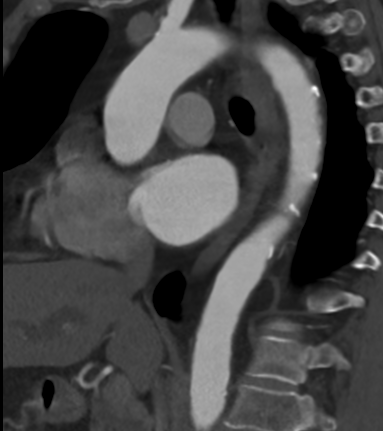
CT angiogram, oblique sagittal view along the aortic arch.
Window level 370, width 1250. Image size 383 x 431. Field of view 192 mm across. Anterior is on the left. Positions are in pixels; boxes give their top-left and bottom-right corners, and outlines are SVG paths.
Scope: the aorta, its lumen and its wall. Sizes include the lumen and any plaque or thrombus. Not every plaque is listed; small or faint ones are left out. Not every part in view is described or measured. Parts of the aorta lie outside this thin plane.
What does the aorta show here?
Aorta from the ascending part to the arch: outline M161 18H185L182 22L184 28L204 27L223 37V41H226L228 46L175 89L166 107L156 141L149 151L137 160H115L106 144L104 111L107 95L124 69L151 41L154 33L160 27L163 20Z
- finding: not aneurysmal, dissected or narrowed
- size: up to about 30 mm wide on this picture
Aorta from the descending thoracic part to the diaphragm: outline M266 45L292 54L319 90V174L296 205L300 216H288L244 301L231 336L224 391L229 396L213 424L199 430L191 414L190 378L196 333L216 276L240 243L284 214L290 126L259 59Z
- finding: no aneurysm, dissection or stenosis
- size: cut off-center by this plane
- wall calcification: (x=314, y=88); (x=314, y=175)